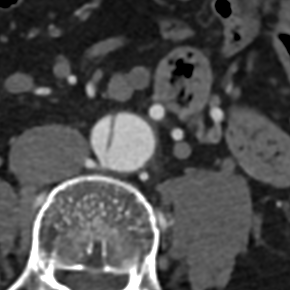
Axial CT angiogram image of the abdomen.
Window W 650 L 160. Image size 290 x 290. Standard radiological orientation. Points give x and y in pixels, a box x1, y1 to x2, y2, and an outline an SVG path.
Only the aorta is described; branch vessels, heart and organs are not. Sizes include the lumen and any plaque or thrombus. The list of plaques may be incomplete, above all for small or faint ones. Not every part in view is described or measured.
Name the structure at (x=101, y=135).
True lumen of the abdominal aorta.
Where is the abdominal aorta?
x1=90 y1=113 x2=151 y2=171.
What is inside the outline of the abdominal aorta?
True lumen: outline M107 115H115L117 122L112 127L105 155L108 167L98 169L96 164L99 161L91 146L95 141L90 132L97 123L103 126V118Z, along the right wall, near 310 HU. False lumen: outline M121 113L137 115L147 125L151 157L135 171H116L106 159L113 127Z, along the left wall, about 310 HU.
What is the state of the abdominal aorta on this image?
Dissection.